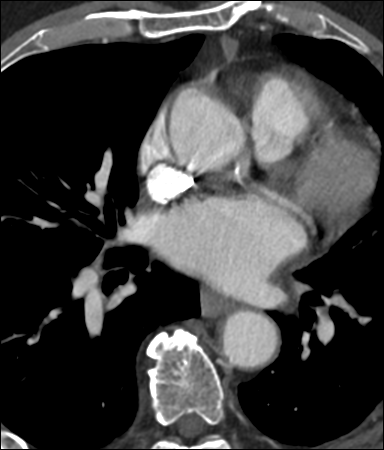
Transverse CT angiography image through the chest.
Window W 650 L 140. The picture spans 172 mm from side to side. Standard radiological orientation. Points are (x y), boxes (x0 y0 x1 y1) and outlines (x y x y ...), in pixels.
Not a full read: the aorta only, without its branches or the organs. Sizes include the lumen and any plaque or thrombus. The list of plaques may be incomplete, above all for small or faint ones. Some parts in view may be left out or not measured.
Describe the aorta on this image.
Proximal ascending aorta (171 98 236 170): single lumen, without dissection or stenosis; this cut does not show the true width, short axis about 26 mm (oblique cut).
Descending aorta (216 311 273 365): no aneurysm, dissection or stenosis, diameter about 26 mm. Non-calcified wall material: (220 334), on the right side, about 70 HU.